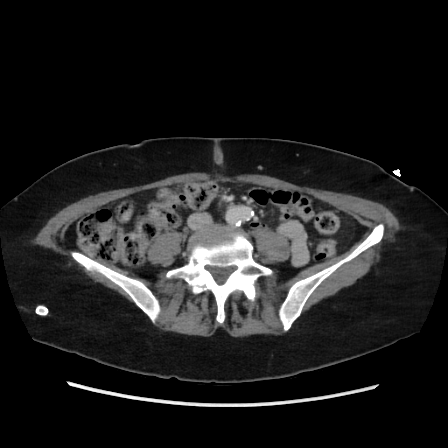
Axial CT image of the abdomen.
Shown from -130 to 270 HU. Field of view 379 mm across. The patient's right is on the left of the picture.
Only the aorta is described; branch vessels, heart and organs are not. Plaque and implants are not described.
The image passes through the abdominal aorta near its bifurcation.
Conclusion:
Contrast-enhanced, venous phase. The aortic blood measures about 140 HU. No significant aortic disease.